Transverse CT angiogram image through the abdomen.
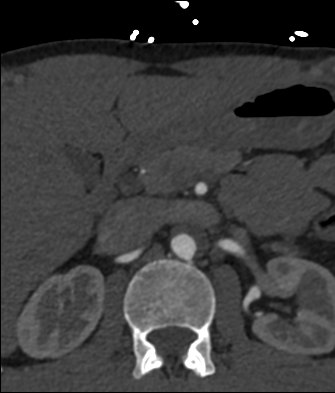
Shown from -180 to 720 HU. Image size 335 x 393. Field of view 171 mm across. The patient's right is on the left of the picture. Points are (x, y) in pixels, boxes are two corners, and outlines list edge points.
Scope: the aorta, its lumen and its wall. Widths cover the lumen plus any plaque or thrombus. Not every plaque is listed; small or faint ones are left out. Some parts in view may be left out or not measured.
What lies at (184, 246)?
True lumen of the abdominal aorta.
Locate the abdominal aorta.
(170, 220)-(207, 260).
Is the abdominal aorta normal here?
Dissected segment.
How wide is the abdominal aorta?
21 x 19 mm.
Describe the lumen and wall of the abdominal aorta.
True lumen: outline (181, 233) (190, 236) (195, 243) (195, 251) (190, 260) (178, 257) (170, 245) (172, 238), on the right posterior side, near 400 HU. Non-calcified wall material: outline (185, 220) (200, 223) (207, 234) (206, 248) (197, 257) (194, 256) (197, 244) (190, 235) (181, 232) (170, 236) (173, 228), along the left anterior wall.